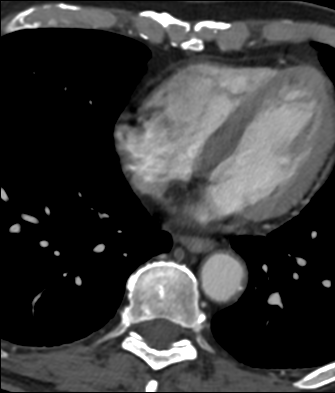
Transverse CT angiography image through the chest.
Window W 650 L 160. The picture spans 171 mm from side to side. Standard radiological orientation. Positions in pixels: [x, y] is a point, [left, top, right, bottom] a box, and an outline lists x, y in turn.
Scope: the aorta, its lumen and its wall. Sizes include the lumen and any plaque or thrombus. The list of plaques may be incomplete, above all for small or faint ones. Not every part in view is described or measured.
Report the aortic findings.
Descending thoracic aorta [200, 254, 245, 302]: no aneurysm, dissection or stenosis, about 24 mm across. Non-calcified wall material: outline [236, 290, 239, 290, 241, 294, 227, 302, 228, 297], on the left posterior side; [243, 281], on the left side.